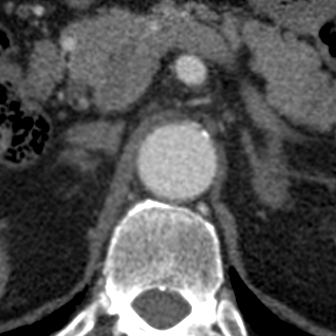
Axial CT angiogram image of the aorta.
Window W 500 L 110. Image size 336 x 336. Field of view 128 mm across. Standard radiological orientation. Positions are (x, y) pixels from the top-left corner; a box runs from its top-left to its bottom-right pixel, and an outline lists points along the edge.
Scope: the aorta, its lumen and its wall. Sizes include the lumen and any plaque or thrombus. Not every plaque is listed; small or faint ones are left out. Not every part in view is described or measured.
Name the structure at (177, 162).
Patent lumen of the aorta.
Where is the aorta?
Outline (170, 124) (197, 124) (209, 135) (215, 150) (215, 173) (208, 186) (184, 199) (158, 195) (145, 184) (138, 168) (140, 147) (145, 139) (158, 128).
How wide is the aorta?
Diameter about 30 mm.
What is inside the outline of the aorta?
Patent lumen: near 220 HU. Calcified plaque: (204, 133), along the left anterior wall.
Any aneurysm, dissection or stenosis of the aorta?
Mildly dilated; no dissection or stenosis.